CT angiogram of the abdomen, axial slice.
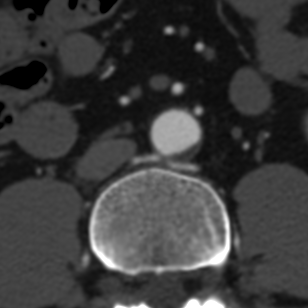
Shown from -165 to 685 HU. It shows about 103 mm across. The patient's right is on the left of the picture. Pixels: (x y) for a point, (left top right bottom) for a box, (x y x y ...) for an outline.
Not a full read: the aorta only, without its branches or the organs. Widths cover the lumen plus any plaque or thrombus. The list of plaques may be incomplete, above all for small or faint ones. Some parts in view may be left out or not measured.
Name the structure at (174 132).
Contrast-filled lumen of the abdominal aorta.
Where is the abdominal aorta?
(151 111 200 162).
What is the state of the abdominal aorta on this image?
Single lumen, without aneurysm or stenosis.
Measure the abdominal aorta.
Measuring 18 by 17 mm.
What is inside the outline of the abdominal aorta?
Contrast-filled lumen: near 390 HU. Non-calcified wall material: outline (192 145 197 149 190 158 180 162 169 160 170 155), on the left posterior side.